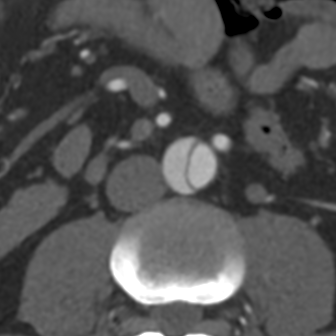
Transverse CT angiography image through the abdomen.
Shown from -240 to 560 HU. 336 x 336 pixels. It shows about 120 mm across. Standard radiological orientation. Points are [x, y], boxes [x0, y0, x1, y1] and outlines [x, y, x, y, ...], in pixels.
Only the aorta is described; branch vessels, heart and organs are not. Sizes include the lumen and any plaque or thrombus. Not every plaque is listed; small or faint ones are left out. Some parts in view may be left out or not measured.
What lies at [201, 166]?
True lumen of the abdominal aorta.
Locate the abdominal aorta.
[165, 139, 214, 192].
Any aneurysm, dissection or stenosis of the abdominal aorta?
Dissection.
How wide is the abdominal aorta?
Diameter about 18 mm.
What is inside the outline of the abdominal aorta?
True lumen: outline [198, 145, 205, 145, 214, 156, 214, 173, 204, 185, 195, 187, 189, 181, 187, 171, 189, 158], along the left wall. False lumen: outline [184, 139, 192, 141, 184, 167, 184, 181, 190, 188, 188, 192, 176, 190, 165, 175, 168, 149], on the right side, about 280 HU.